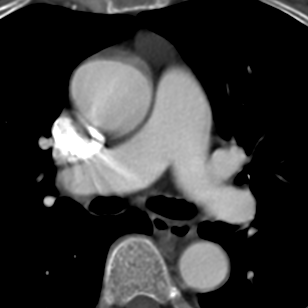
CT angiography of the chest, axial slice.
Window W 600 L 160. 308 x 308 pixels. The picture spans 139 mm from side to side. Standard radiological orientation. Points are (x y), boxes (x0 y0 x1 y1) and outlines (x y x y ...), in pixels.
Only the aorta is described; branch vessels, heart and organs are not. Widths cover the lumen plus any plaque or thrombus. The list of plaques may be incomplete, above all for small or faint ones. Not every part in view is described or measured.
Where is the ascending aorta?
Outline (108 56 130 56 138 60 149 74 148 105 144 115 130 129 99 128 79 109 73 97 72 81 76 71 87 63).
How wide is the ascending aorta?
36 x 33 mm.
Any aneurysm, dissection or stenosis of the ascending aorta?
Borderline in width, below aneurysm size; no dissection or stenosis.
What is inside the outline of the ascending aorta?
Contrast-filled lumen: near 280 HU.
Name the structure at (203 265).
Contrast-filled lumen of the descending thoracic aorta.
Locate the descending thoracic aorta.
Outline (200 238 208 238 219 243 227 251 231 261 227 280 219 288 209 292 189 288 177 270 177 261 182 250).
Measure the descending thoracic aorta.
Measuring 25 by 24 mm.
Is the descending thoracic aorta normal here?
Not aneurysmal, dissected or narrowed.
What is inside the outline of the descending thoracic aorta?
Contrast-filled lumen: outline (198 243 209 243 217 247 227 267 225 276 208 288 188 285 180 268 186 250).